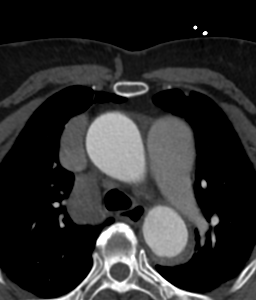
CT angiography of the chest, axial slice.
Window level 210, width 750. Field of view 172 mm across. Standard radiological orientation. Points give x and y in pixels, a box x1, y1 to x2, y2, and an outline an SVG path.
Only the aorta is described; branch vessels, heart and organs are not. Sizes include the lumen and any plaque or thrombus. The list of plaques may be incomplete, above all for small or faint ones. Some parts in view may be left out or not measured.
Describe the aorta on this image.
Ascending aorta: x1=86 y1=112 x2=144 y2=181
- finding: borderline in width, below aneurysm size; no dissection or stenosis
- size: about 37 mm wide, cut at a slant
Descending thoracic aorta: x1=143 y1=203 x2=195 y2=263
- finding: wider than usual
- size: about 33 mm wide, cut at a slant
- lumen: outline M156 206L171 208L181 218L185 225L187 231L186 243L183 249L174 256L157 255L144 238L143 225L145 218L148 212Z
- non-calcified plaque or thrombus: outline M183 218L191 224L194 230L195 245L193 251L186 258L176 262L164 263L158 261L149 253V247L159 257H174L184 249L188 239V231Z, on the left posterior side